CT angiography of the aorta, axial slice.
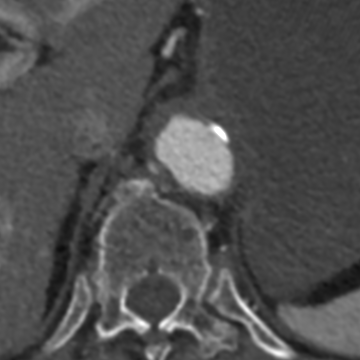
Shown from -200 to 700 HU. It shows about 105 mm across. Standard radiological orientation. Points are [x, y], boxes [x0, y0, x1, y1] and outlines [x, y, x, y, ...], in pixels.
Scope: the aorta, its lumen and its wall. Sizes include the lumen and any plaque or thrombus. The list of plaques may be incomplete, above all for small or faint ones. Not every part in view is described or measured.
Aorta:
Aorta [147, 105, 234, 198]: single lumen, without aneurysm or stenosis, about 21 mm wide, cut at a slant. Patent lumen: [195, 159], about 390 HU. Non-calcified wall material: outline [166, 105, 185, 105, 196, 116, 189, 118, 178, 113, 158, 133, 153, 149, 168, 169, 165, 174, 147, 156, 147, 124], on the right anterior side, about 70 HU. Wall calcification: [220, 132], along the left anterior wall.
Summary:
No aneurysm, dissection or stenosis here. Atherosclerosis, with calcified and non-calcified wall material.